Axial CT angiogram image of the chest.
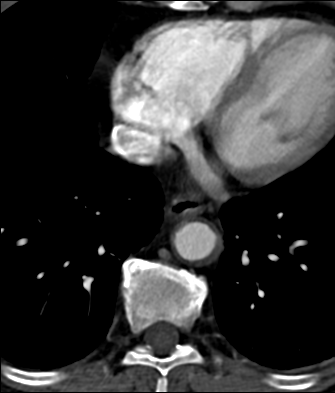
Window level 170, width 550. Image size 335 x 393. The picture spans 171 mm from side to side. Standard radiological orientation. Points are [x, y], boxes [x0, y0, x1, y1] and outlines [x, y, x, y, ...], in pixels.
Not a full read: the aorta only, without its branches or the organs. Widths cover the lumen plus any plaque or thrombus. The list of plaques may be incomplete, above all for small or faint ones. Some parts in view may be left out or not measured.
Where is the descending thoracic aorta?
[174, 221, 220, 265].
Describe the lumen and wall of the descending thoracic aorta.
Patent lumen: outline [196, 221, 206, 224, 216, 238, 209, 254, 189, 260, 179, 254, 174, 239, 182, 227], near 250 HU. Non-calcified wall material: outline [210, 224, 220, 236, 219, 253, 207, 264, 195, 265, 193, 261, 209, 255, 215, 246, 217, 237, 210, 228], along the left posterior wall, near 20 HU.
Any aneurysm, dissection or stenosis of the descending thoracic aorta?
Single lumen, without aneurysm or stenosis.
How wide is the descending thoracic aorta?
Measuring 24 by 23 mm.